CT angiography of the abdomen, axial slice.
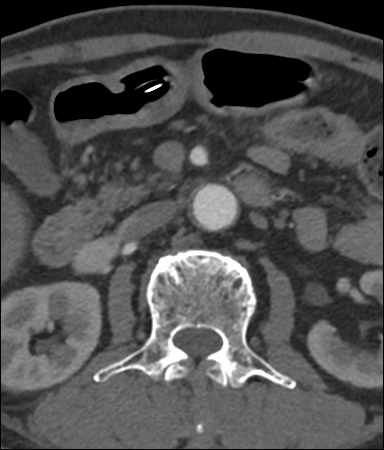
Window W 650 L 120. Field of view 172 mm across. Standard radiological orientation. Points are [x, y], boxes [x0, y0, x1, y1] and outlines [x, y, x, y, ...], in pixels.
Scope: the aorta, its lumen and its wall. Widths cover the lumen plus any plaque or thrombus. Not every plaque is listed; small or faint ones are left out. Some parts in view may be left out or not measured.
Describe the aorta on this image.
Abdominal aorta outline [207, 186, 221, 186, 233, 195, 233, 218, 221, 227, 207, 227, 195, 213, 195, 198]: no aneurysm, dissection or stenosis, about 19 mm across.